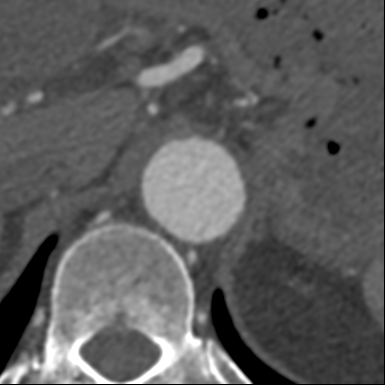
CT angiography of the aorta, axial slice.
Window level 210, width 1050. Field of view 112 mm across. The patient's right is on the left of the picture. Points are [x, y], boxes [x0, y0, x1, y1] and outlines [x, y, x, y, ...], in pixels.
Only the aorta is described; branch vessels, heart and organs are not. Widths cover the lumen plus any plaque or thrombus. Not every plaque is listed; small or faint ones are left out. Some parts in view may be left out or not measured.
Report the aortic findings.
Aorta outline [185, 139, 213, 141, 220, 146, 234, 160, 243, 182, 243, 209, 237, 219, 223, 234, 206, 241, 176, 237, 148, 211, 143, 199, 143, 172, 152, 156, 169, 141]: mildly dilated, measuring 31 by 28 mm. Patent lumen: near 370 HU.